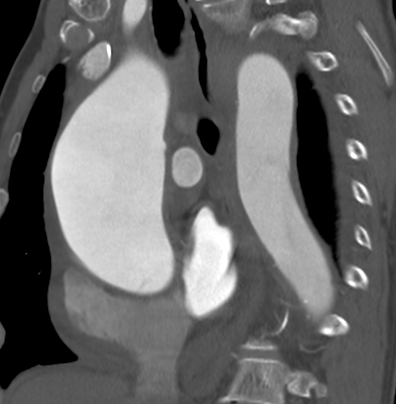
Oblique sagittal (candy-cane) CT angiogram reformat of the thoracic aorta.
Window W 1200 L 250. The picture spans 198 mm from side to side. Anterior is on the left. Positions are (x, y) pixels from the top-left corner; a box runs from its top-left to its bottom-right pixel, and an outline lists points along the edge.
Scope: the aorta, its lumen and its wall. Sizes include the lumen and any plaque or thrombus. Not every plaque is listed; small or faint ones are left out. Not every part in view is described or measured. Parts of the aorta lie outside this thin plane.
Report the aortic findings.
Ascending aorta (50, 48)-(170, 234): aneurysmal, greatest width here about 57 mm.
Descending thoracic aorta outline (253, 53) (265, 53) (275, 57) (288, 72) (292, 83) (290, 181) (297, 204) (325, 253) (334, 287) (332, 304) (328, 312) (323, 314) (318, 321) (308, 315) (297, 293) (260, 242) (238, 193) (235, 167) (235, 115) (237, 112) (235, 77) (242, 59): single lumen, without aneurysm or stenosis, greatest width here about 29 mm.